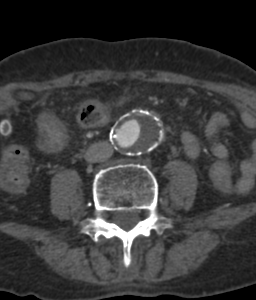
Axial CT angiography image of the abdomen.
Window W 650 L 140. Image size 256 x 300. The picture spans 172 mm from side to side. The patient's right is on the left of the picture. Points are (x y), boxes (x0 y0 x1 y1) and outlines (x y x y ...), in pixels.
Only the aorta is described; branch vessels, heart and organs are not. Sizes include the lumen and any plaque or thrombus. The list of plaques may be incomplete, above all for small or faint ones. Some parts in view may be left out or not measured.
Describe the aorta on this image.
[{"segment": "abdominal aorta", "location": "(109 109 163 155)", "finding": "aneurysm", "size": "about 31 mm wide, cut at a slant", "patent lumen": "(128 134), on the right side, near 250 HU", "non-calcified plaque or thrombus": "outline (137 112 142 116 145 115 155 120 159 128 157 130 159 134 158 140 146 150 137 152 120 150 118 148 119 145 121 147 127 147 134 143 138 138 140 127 135 119 126 121 120 128 116 128 116 126 120 121)", "calcified plaque": "(115 136), around most of the circumference"}]